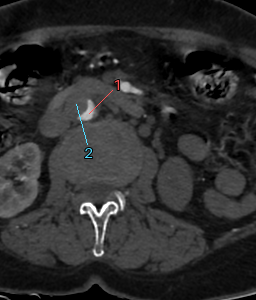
CT angiography of the abdomen, axial slice.
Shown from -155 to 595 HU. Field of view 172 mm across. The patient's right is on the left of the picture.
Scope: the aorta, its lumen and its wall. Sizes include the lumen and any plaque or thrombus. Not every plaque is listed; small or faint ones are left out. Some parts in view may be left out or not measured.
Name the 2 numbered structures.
1. True lumen of the abdominal aorta.
2. False lumen of the abdominal aorta.
Dissection of the abdominal aorta.